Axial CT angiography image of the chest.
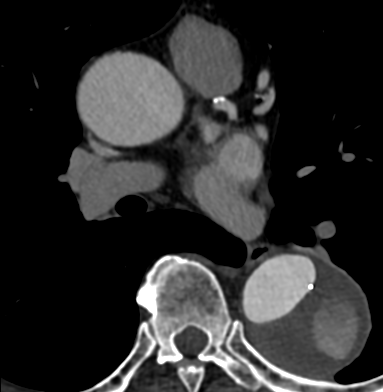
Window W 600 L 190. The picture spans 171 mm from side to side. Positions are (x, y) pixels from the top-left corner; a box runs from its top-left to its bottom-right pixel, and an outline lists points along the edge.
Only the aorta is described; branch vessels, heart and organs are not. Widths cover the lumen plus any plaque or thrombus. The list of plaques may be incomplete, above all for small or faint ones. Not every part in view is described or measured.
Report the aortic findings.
Ascending aorta (78, 53)-(182, 145): mildly dilated, short axis about 41 mm (oblique cut).
Descending thoracic aorta (243, 254)-(367, 373): dissected and aneurysmal, measuring 59 by 51 mm. True lumen: outline (283, 254) (307, 257) (313, 264) (315, 278) (306, 284) (303, 290) (305, 294) (288, 313) (269, 321) (253, 322) (244, 313) (243, 293) (246, 282) (265, 260), on the right anterior side, about 300 HU. False lumen: (334, 347), on the left posterior side, about 160 HU. Non-calcified wall material: (294, 335), along the right posterior wall, near 50 HU.
The ascending aorta is spared here and on the rest of the scan: Stanford type B.